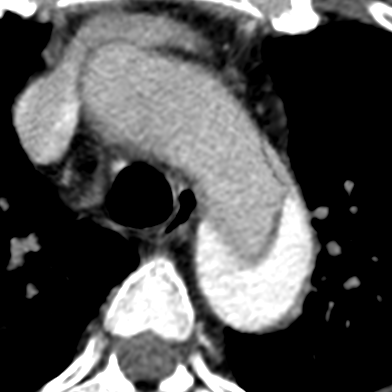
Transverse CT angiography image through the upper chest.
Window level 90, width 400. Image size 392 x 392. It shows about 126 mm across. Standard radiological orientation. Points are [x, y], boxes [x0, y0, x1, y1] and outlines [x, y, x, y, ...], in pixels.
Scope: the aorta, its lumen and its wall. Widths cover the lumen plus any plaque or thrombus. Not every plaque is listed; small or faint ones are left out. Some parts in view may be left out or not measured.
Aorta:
Aortic arch outline [129, 39, 163, 43, 211, 79, 295, 188, 310, 228, 310, 271, 291, 309, 274, 324, 236, 328, 200, 286, 196, 244, 208, 196, 198, 177, 161, 151, 121, 147, 91, 117, 89, 65, 103, 47]: partly dissected, seen along its length, about 37 mm in width. True lumen: outline [119, 43, 205, 75, 245, 117, 272, 176, 291, 185, 280, 196, 287, 217, 275, 209, 259, 249, 227, 249, 210, 234, 206, 217, 218, 202, 206, 194, 201, 176, 164, 152, 165, 140, 144, 133, 148, 115, 125, 133, 85, 98, 90, 64, 103, 47]. False lumen: outline [292, 193, 297, 194, 310, 228, 310, 271, 303, 278, 291, 309, 274, 324, 257, 330, 236, 328, 215, 312, 212, 300, 200, 286, 196, 263, 198, 227, 205, 222, 209, 234, 223, 248, 240, 252, 242, 258, 248, 256, 254, 263, 281, 232], about 280 HU. Non-calcified wall material: [156, 50], near 60 HU.
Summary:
Dissection in part of the aortic arch.